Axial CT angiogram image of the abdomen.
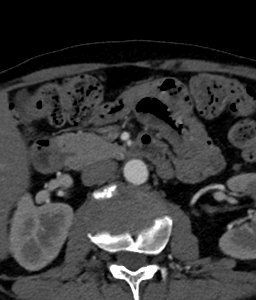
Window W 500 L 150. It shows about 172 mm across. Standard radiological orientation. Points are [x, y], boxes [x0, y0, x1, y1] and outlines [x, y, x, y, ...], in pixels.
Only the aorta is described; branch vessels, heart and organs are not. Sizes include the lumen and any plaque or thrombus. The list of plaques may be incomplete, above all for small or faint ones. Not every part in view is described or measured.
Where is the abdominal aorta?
[124, 160, 146, 184].
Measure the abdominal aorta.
Diameter about 16 mm.
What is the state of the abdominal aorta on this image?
Single lumen, without aneurysm or stenosis.
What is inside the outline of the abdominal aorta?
Contrast-filled lumen: near 230 HU.